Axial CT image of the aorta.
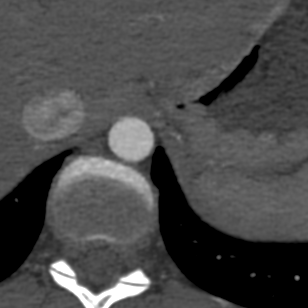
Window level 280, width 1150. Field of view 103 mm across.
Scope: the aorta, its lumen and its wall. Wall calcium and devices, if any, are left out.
This is an arterial-phase CT angiogram. Attenuation in the aorta is near 480 HU.